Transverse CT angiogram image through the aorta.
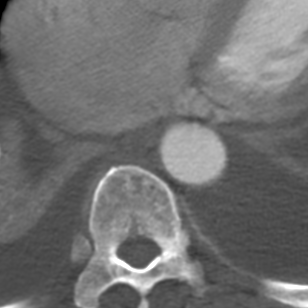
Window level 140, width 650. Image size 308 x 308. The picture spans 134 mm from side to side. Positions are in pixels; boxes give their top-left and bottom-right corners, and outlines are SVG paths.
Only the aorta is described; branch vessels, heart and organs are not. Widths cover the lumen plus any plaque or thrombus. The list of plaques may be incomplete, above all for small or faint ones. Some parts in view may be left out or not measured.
Aorta:
Aorta outline M178 125L207 128L221 142L224 147V165L213 178L202 183H189L176 178L165 167L162 141L165 135Z: no aneurysm, dissection or stenosis, measuring 29 by 25 mm. Patent lumen: about 260 HU.
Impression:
No aneurysm, dissection or stenosis here.